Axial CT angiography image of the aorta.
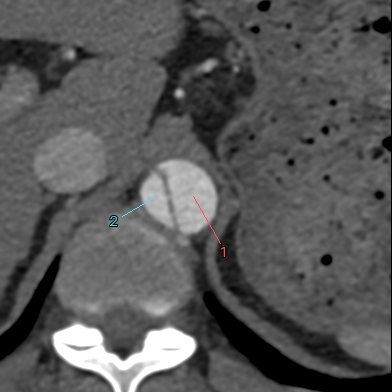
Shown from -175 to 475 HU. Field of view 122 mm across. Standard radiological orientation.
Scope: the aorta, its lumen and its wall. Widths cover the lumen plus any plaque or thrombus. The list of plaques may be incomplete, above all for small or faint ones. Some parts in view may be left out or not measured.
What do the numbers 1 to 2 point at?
1. False lumen of the aorta.
2. True lumen of the aorta.
Dissection of the aorta.